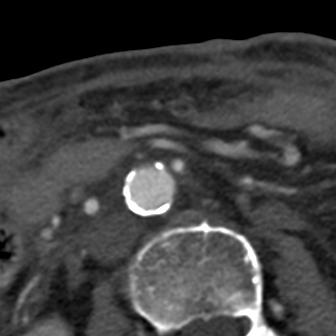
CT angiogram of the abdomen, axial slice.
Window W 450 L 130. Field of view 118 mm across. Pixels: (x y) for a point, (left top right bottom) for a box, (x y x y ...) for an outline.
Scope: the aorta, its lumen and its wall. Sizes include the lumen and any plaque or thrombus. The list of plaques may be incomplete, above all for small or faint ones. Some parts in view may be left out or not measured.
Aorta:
Abdominal aorta (122 166 172 214): no aneurysm, dissection or stenosis, about 18 mm across. Patent lumen: outline (154 168 163 170 172 179 171 200 168 203 162 201 152 209 137 207 137 202 131 198 135 171), about 210 HU. Calcified plaque: (130 176), along the right anterior wall; (134 208), on the posterior side; (159 166), along the anterior wall.
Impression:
No aneurysm, dissection or stenosis here. Atherosclerosis, with aortic wall calcification.